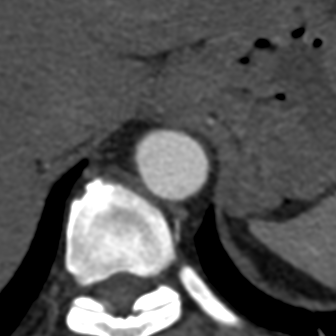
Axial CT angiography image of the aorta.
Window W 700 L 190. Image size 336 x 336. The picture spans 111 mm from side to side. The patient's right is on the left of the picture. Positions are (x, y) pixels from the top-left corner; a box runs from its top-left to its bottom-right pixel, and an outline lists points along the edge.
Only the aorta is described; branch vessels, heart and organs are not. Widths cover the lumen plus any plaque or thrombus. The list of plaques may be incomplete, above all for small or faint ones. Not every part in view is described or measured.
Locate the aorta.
(137, 132)-(207, 199).
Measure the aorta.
Diameter about 23 mm.
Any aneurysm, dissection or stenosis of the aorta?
Single lumen, without aneurysm or stenosis.
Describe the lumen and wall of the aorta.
Lumen: about 330 HU.